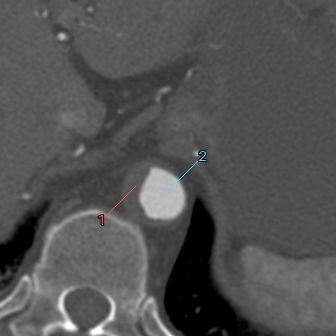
Axial CT angiography image of the aorta.
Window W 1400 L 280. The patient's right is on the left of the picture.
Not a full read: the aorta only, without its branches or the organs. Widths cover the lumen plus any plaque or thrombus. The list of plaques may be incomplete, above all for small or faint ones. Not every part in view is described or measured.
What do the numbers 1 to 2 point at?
1. Wall thickening in the aorta.
2. Lumen of the aorta.
Non-enhancing wall thickening of the aorta.